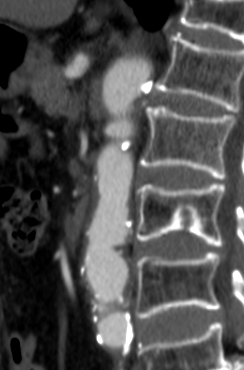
Sagittal CT angiography reformat of the abdominal aorta.
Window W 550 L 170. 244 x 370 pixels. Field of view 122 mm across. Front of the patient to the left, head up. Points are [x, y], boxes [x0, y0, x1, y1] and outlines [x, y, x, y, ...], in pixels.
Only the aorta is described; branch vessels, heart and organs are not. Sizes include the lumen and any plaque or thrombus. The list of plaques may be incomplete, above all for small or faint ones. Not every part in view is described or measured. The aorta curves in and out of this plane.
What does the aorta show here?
Aorta from the diaphragm to the abdominal part outline [120, 59, 150, 59, 145, 61, 151, 87, 135, 107, 135, 138, 122, 143, 134, 151, 132, 227, 125, 247, 132, 263, 127, 306, 134, 339, 98, 344, 101, 335, 94, 333, 79, 269, 94, 205, 88, 171, 108, 143, 117, 141, 106, 139, 104, 81]: no aneurysm, dissection or stenosis, up to about 24 mm wide on this picture. Lumen: outline [111, 144, 119, 155, 128, 154, 131, 162, 123, 225, 127, 233, 113, 247, 127, 267, 127, 278, 120, 297, 108, 303, 124, 319, 121, 344, 106, 344, 98, 331, 99, 299, 86, 275, 88, 231, 100, 200, 98, 159]; outline [122, 59, 145, 61, 149, 65, 149, 74, 147, 79, 138, 85, 137, 89, 140, 93, 132, 99, 125, 112, 113, 114, 104, 99, 104, 81, 109, 71]. Non-calcified plaque or thrombus: [95, 196]; [125, 296]; [130, 115]. Calcified plaque: [99, 339]; [124, 146]; [128, 224]; [129, 336]; [147, 87].